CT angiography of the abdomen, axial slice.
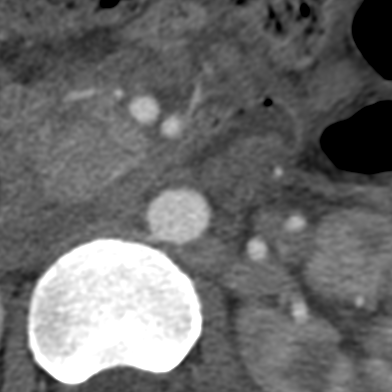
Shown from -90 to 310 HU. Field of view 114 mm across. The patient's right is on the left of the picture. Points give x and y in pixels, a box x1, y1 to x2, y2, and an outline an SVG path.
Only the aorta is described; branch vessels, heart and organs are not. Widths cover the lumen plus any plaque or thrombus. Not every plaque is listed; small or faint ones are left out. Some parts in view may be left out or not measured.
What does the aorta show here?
Abdominal aorta: x1=148 y1=191 x2=207 y2=241
- finding: no aneurysm, dissection or stenosis
- size: 18 x 15 mm